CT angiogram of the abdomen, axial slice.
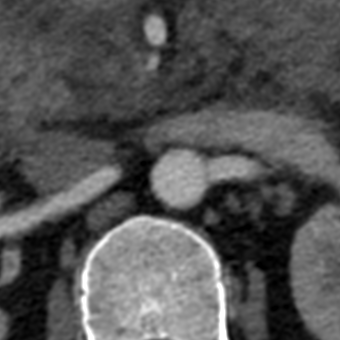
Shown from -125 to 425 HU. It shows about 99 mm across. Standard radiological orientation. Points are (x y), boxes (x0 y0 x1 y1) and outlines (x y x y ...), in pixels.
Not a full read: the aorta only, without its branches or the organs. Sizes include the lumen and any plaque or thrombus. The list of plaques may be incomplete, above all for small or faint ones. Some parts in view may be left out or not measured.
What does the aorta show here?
Abdominal aorta: (153 150 210 204)
- finding: unremarkable
- size: diameter about 16 mm